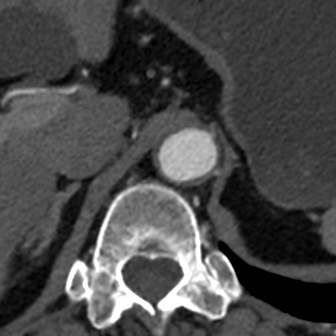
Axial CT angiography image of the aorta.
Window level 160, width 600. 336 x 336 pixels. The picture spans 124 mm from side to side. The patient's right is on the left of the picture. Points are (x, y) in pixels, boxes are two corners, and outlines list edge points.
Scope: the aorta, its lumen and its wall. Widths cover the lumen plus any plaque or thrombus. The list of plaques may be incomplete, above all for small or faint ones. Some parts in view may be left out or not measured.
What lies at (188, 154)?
Contrast-filled lumen of the aorta.
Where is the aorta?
(159, 129)-(214, 185).
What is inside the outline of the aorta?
Contrast-filled lumen: near 290 HU.
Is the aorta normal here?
No aneurysm, dissection or stenosis.
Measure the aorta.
Measuring 22 by 20 mm.